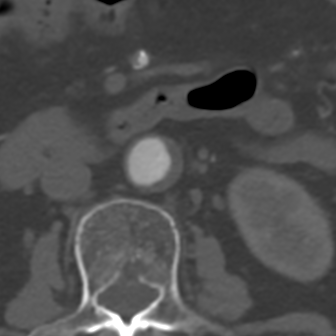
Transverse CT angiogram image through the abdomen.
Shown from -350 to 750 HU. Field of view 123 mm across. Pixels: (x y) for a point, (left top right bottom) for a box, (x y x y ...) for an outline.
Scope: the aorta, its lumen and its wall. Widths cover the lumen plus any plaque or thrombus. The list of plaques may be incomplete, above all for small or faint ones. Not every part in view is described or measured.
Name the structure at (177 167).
Non-calcified plaque or thrombus in the abdominal aorta.
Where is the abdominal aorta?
Outline (148 134 168 135 183 150 185 171 176 184 163 193 142 191 127 176 127 151 139 137).
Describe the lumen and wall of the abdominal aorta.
Contrast-filled lumen: outline (145 137 159 137 170 156 167 174 150 186 135 184 127 174 127 155 135 143), about 340 HU. Non-calcified plaque or thrombus: (177 167), on the left side, about 30 HU.
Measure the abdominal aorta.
Diameter about 22 mm.
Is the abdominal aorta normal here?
Not aneurysmal, dissected or narrowed.